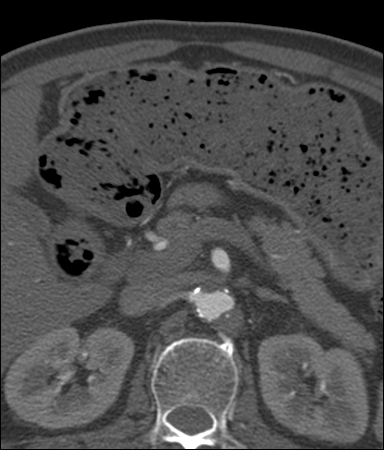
CT angiography of the abdomen, axial slice.
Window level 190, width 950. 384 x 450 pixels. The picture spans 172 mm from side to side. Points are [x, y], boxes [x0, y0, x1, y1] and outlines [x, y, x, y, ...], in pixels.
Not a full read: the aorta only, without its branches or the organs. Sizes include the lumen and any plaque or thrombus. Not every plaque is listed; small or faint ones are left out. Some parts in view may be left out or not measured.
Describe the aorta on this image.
Abdominal aorta outline [193, 290, 200, 290, 204, 294, 225, 291, 231, 298, 231, 307, 224, 315, 213, 320, 203, 320, 191, 301]: no aneurysm, dissection or stenosis, short axis about 14 mm (oblique cut). Calcified plaque: [197, 290], on the right anterior side; [201, 315], along the right posterior wall.